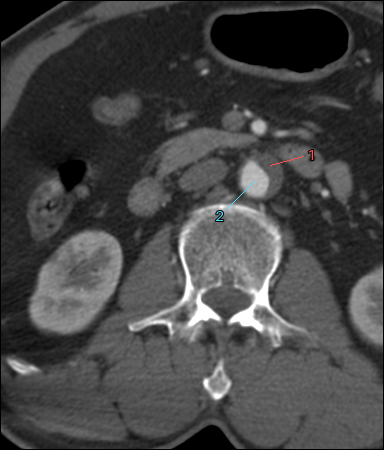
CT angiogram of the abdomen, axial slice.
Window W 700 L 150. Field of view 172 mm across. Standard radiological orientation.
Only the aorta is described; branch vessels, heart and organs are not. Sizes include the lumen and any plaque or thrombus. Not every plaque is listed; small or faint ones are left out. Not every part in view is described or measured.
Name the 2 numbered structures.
1. Wall thickening in the abdominal aorta.
2. Patent lumen of the abdominal aorta.
Non-enhancing wall thickening of the abdominal aorta.